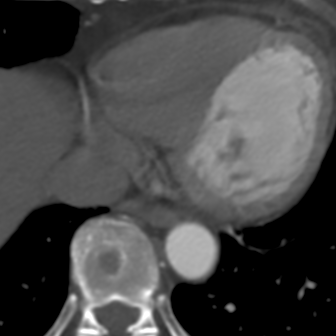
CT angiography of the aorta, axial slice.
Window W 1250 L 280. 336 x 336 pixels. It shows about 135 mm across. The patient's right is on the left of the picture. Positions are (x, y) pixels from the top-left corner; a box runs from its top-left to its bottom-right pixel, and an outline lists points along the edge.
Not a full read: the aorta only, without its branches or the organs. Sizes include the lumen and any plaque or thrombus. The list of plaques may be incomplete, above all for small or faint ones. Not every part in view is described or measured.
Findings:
Aorta (166, 223)-(215, 278): unremarkable, 23 x 20 mm. Lumen: near 520 HU.
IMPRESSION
Normal aorta here.